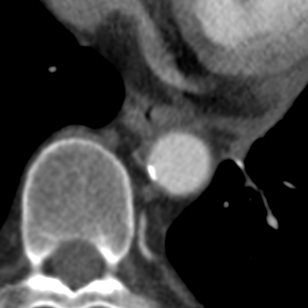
Axial CT angiography image of the chest.
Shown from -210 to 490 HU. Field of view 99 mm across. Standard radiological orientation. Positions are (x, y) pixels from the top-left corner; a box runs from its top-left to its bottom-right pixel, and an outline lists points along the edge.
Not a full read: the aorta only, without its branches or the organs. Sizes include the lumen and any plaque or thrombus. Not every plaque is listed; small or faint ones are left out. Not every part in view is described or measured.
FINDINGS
Descending aorta outline (168, 132) (191, 134) (207, 148) (209, 172) (191, 192) (172, 194) (162, 190) (147, 175) (151, 147): no aneurysm, dissection or stenosis, 20 x 20 mm. Wall calcification: (151, 170), along the right posterior wall.
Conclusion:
No aneurysm, dissection or stenosis here. Atherosclerosis, with aortic wall calcification.